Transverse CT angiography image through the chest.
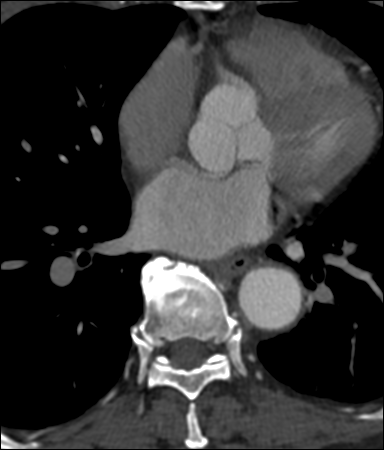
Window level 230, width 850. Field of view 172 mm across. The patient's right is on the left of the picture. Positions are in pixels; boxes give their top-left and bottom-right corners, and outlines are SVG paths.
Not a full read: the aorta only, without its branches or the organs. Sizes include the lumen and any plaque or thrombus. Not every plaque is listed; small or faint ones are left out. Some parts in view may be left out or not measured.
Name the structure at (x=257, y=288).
Patent lumen of the descending thoracic aorta.
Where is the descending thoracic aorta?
x1=239 y1=267 x2=302 y2=329.
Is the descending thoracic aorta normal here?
Not aneurysmal, dissected or narrowed.
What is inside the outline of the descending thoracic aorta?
Patent lumen: about 340 HU.
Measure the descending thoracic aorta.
29 x 28 mm.